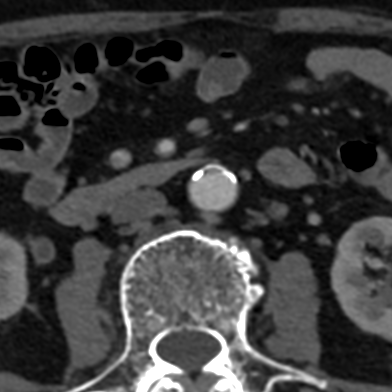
CT angiogram of the abdomen, axial slice.
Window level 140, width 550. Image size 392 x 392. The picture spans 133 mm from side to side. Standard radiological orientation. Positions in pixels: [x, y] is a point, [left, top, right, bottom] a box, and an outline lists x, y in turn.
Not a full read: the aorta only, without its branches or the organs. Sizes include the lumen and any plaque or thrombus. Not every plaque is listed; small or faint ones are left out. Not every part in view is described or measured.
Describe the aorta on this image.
Abdominal aorta [190, 164, 239, 212]: no aneurysm, dissection or stenosis, about 17 mm across. Contrast-filled lumen: outline [211, 173, 224, 175, 235, 188, 233, 200, 219, 210, 205, 210, 190, 197, 194, 183], near 200 HU. Wall calcification: [197, 175], along the right anterior wall.